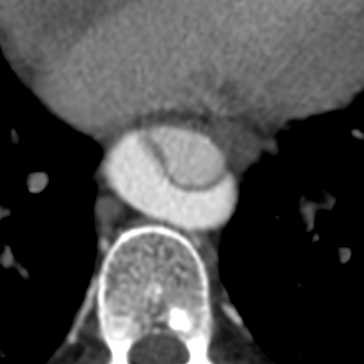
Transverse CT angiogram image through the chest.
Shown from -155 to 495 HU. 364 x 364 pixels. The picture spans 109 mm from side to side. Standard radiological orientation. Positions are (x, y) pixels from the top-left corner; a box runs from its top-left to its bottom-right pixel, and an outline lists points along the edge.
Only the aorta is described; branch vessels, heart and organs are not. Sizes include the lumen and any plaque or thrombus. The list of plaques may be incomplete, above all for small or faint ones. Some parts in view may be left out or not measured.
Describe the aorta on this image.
Descending aorta (106, 126)-(235, 230): dissected, with a true and a false lumen, short axis about 29 mm (oblique cut). True lumen: outline (158, 126) (189, 128) (205, 135) (224, 156) (224, 171) (217, 173) (220, 182) (203, 190) (188, 190) (174, 181) (166, 173) (166, 164) (157, 151) (154, 134), along the left anterior wall, near 290 HU. False lumen: (137, 174), along the right wall, about 390 HU.